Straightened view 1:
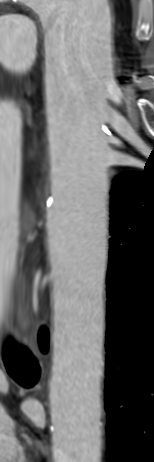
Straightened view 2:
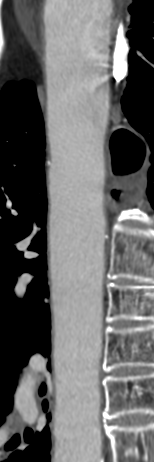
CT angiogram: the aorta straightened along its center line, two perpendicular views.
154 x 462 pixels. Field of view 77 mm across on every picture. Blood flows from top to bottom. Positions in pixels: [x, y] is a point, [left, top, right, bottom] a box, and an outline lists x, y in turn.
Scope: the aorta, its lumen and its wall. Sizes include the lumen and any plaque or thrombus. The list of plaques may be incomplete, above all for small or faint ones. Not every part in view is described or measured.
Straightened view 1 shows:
Aorta from the ascending part to the descending thoracic part outline [20, 0, 107, 0, 111, 16, 112, 77, 121, 99, 117, 106, 120, 120, 111, 129, 109, 143, 124, 160, 109, 166, 105, 200, 101, 348, 105, 361, 99, 395, 99, 461, 53, 459, 49, 381, 54, 312, 46, 231, 51, 174, 45, 36, 39, 16]: slightly wide in the ascending part (borderline), with no dissection or stenosis, up to about 36 mm wide on this picture. Wall calcification: [49, 202]; [106, 130].
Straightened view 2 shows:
Aorta from the ascending part to the descending thoracic part [41, 0, 112, 461]: no aneurysm, dissection or stenosis, up to about 32 mm wide on this picture. Wall calcification: [101, 461].
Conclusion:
Borderline calibre of the proximal ascending aorta. Atherosclerosis, with calcified plaque.